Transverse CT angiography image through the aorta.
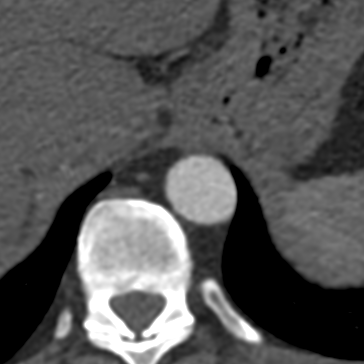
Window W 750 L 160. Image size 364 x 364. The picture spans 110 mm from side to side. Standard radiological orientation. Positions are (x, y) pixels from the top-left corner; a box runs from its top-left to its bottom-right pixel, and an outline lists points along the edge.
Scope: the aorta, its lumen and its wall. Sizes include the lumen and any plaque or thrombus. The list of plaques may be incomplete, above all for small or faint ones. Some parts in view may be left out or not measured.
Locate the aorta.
(167, 157)-(235, 222).
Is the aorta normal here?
Normal.
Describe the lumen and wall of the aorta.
Patent lumen: about 290 HU.
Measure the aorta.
22 x 19 mm.